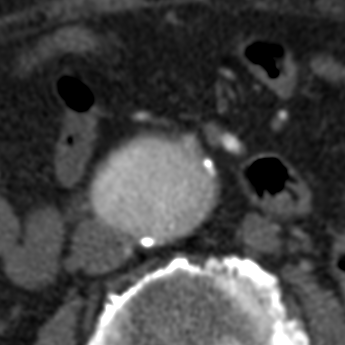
Transverse CT angiography image through the abdomen.
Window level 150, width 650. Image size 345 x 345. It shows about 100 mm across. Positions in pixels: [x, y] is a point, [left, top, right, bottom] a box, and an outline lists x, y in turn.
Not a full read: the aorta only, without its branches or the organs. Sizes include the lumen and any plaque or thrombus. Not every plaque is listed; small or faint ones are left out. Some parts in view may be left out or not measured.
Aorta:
Abdominal aorta [94, 138, 212, 245]: aneurysmal dilatation, measuring 35 by 29 mm. Wall calcification: [147, 242], along the posterior wall; [207, 163], along the left anterior wall.
Impression:
Aneurysm of the abdominal aorta. Calcified plaque.